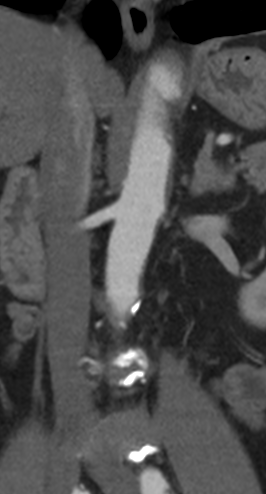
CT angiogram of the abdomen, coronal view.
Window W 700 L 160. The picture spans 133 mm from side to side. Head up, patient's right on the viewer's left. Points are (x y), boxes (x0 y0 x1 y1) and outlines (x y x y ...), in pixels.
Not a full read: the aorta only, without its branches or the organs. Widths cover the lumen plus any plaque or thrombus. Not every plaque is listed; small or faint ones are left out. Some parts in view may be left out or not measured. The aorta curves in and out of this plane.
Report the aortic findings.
[{"segment": "aorta from the diaphragm to the abdominal part", "location": "outline (154 67 163 67 180 87 161 104 160 124 170 145 164 205 140 267 143 273 136 275 136 309 132 314 113 316 105 293 116 225 113 212 122 196 137 136 144 79)", "finding": "not aneurysmal, dissected or narrowed", "size": "only partly in this plane", "wall calcification": "(135 307)"}]